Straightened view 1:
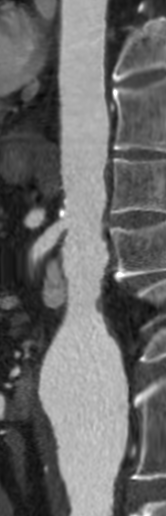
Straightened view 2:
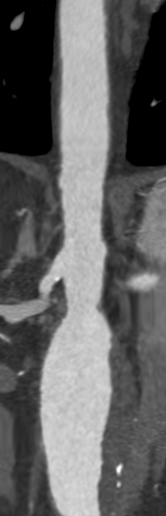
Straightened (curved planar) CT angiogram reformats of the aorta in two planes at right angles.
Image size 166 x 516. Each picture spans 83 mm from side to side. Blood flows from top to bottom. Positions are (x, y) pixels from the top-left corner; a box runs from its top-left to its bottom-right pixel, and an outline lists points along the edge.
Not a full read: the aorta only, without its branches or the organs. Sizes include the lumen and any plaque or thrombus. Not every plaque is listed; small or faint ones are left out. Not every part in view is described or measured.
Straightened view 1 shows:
Aorta from the descending thoracic part to the abdominal part: (57, 0)-(109, 297)
- finding: no aneurysm, dissection or stenosis
- size: greatest width here about 24 mm
Abdominal aorta: (34, 288)-(132, 515)
- finding: aneurysmal dilatation
- size: greatest width here about 46 mm
- non-calcified wall material: (57, 494); (118, 490)
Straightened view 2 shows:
Aorta from the descending thoracic part to the abdominal part: (58, 0)-(109, 297)
- finding: no aneurysm, dissection or stenosis
- size: greatest width here about 24 mm
Abdominal aorta: (35, 284)-(139, 515)
- finding: aneurysmal dilatation
- size: greatest width here about 48 mm
- patent lumen: (75, 393)
- non-calcified wall material: (39, 430); (122, 412)
- calcified plaque: (118, 468)
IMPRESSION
Aneurysm of the abdominal aorta. Calcified plaque and non-calcified plaque or thrombus.